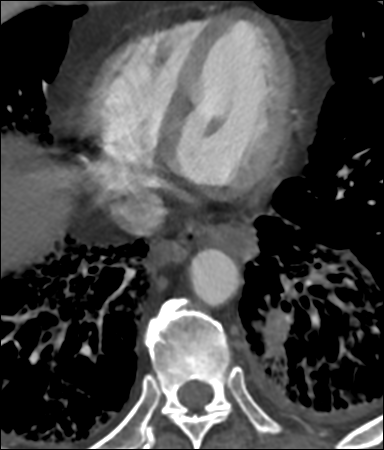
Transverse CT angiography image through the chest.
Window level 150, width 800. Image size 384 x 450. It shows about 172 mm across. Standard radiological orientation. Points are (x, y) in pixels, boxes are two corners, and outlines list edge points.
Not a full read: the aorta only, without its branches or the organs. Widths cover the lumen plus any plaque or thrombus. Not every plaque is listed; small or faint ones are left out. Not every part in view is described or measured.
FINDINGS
Descending thoracic aorta outline (208, 251) (223, 254) (234, 267) (233, 288) (218, 302) (204, 299) (195, 287) (194, 261): not aneurysmal, dissected or narrowed, about 18 mm wide, cut at a slant. Lumen: near 270 HU.
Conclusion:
No aneurysm, dissection or stenosis here.